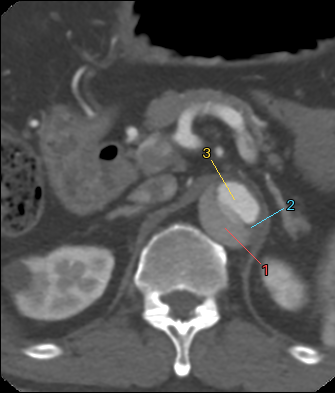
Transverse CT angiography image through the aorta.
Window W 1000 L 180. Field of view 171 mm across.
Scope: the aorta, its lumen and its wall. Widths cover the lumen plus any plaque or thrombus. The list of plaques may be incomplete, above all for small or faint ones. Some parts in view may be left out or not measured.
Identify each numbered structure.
1. False lumen of the aorta.
2. Non-calcified wall material in the aorta.
3. True lumen of the aorta.
Dissection of the aorta.